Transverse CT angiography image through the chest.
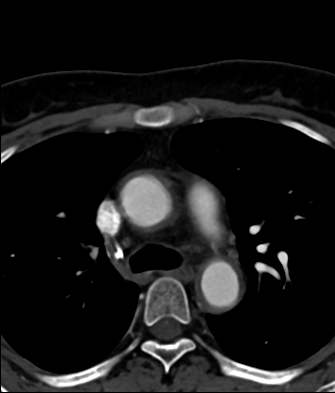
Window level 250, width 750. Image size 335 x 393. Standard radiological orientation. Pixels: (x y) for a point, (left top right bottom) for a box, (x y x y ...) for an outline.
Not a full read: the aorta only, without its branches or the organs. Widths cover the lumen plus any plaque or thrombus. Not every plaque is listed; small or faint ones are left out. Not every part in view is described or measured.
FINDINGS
Ascending aorta (115 172 180 231): no dissection or stenosis seen. Patent lumen: (145 202), about 370 HU. Non-calcified wall material: outline (128 172 134 173 134 176 117 192 115 188 118 182), on the right anterior side; outline (159 174 164 176 171 185 178 198 180 210 174 218 164 225 162 230 157 231 156 227 160 221 174 207 173 201 157 177), along the left wall.
Descending aorta (195 259 244 306): no aneurysm, dissection or stenosis. Patent lumen: outline (220 262 225 263 235 274 236 278 236 295 226 304 211 303 202 287 203 275 206 270 214 263), near 350 HU. Non-calcified wall material: outline (202 263 206 265 206 269 202 275 201 292 209 302 207 306 201 303 195 295 195 282 199 266), on the right side; outline (228 259 235 262 243 275 243 295 238 293 238 279 227 264), along the left wall.
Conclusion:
No dissection or stenosis here. Atherosclerosis, with non-calcified plaque or thrombus.